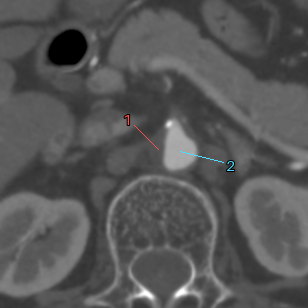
CT angiography of the abdomen, axial slice.
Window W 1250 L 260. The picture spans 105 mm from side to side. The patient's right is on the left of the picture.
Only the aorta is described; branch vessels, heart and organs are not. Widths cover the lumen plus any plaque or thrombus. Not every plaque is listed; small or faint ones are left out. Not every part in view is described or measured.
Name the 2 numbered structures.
1. Non-calcified plaque or thrombus in the abdominal aorta.
2. Patent lumen of the abdominal aorta.
No aneurysm, dissection or stenosis here. Non-calcified plaque or thrombus.